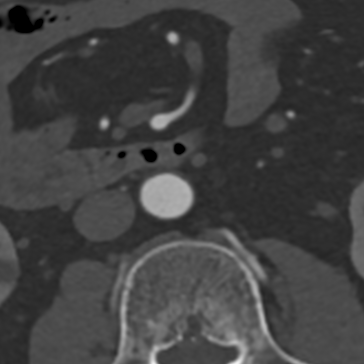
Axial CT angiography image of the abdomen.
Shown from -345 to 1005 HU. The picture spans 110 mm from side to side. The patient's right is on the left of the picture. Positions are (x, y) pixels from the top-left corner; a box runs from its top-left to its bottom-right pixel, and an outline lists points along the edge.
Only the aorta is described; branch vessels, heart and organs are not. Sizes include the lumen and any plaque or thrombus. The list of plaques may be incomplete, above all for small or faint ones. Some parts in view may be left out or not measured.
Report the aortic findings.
Abdominal aorta: (143, 175)-(191, 216)
- finding: single lumen, without aneurysm or stenosis
- size: 15 x 13 mm
- patent lumen: near 550 HU